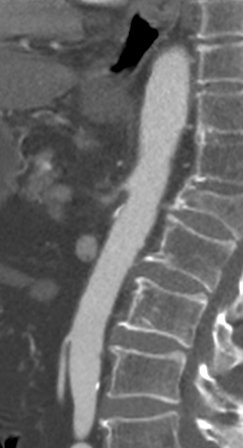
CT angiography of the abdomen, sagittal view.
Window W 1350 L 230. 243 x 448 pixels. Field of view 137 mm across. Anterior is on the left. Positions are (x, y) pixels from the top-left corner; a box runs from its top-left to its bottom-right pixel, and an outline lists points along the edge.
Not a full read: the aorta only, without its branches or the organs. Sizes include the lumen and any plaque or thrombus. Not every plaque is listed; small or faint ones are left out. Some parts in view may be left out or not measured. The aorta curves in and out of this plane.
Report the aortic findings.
Aorta from the diaphragm to the abdominal part outline (171, 49) (182, 49) (188, 62) (186, 125) (168, 160) (166, 183) (154, 220) (104, 323) (95, 402) (74, 402) (68, 335) (116, 220) (111, 213) (129, 198) (123, 182) (141, 156) (142, 109) (153, 66): single lumen, without dissection or stenosis; this cut does not show the true width, greatest width here about 24 mm. Wall calcification: (97, 385); (116, 213).
Left iliac artery (74, 403)-(95, 431): single lumen, without aneurysm or stenosis.